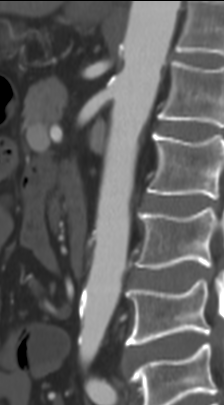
CT angiogram of the abdomen, sagittal view.
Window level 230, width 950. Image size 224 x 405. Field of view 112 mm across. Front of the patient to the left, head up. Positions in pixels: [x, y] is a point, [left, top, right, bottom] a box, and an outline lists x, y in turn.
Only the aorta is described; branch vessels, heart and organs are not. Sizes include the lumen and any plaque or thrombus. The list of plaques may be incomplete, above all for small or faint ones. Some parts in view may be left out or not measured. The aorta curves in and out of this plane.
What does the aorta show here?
Aorta from the descending thoracic part to the abdominal part outline [131, 1, 181, 1, 164, 71, 137, 139, 121, 291, 98, 347, 83, 346, 77, 343, 82, 328, 79, 303, 95, 246, 92, 233, 111, 123, 112, 100, 107, 83, 121, 70, 118, 48, 125, 35]: not aneurysmal, dissected or narrowed, greatest width here about 24 mm. Wall calcification: [80, 340]; [84, 295]; [113, 79]; [121, 47].